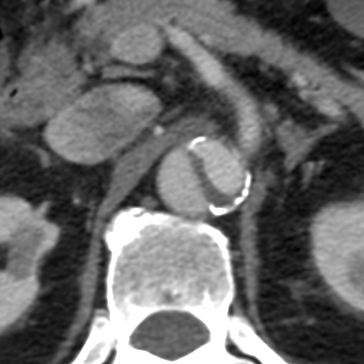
CT angiogram of the abdomen, axial slice.
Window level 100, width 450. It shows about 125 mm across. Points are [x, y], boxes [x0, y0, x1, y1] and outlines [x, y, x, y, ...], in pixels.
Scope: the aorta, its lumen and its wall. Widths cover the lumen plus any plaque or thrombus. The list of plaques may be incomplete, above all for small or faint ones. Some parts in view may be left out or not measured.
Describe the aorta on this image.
[{"segment": "abdominal aorta", "location": "[158, 137, 249, 216]", "finding": "dissected, with a true and a false lumen", "size": "31 x 27 mm", "true lumen": "[178, 185], on the right side", "false lumen": "outline [207, 139, 218, 141, 233, 152, 241, 164, 241, 186, 233, 194, 221, 192, 211, 182, 203, 158, 197, 156, 197, 145, 204, 144], on the left anterior side, about 190 HU", "non-calcified plaque or thrombus": "[216, 197], about 40 HU", "wall calcification": "[199, 139], along the anterior wall; [217, 211], on the left posterior side"}]